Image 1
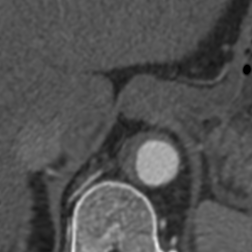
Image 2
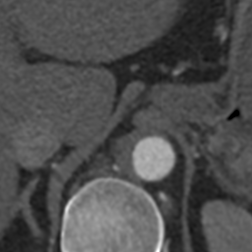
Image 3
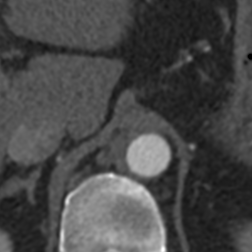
Consecutive axial CT angiography images running from head to feet.
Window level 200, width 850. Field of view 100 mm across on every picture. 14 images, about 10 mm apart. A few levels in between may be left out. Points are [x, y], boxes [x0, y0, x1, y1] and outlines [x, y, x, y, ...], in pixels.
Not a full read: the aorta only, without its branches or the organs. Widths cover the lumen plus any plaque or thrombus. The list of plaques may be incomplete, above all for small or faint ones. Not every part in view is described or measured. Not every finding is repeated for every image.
Image 1. Descending thoracic aorta outline [145, 129, 155, 129, 169, 136, 179, 153, 176, 172, 160, 186, 136, 184, 126, 175, 121, 164, 121, 153, 126, 141]: not aneurysmal, dissected or narrowed, diameter about 23 mm. Patent lumen: [157, 162], on the left posterior side. Non-calcified wall material: [131, 152], on the right anterior side.
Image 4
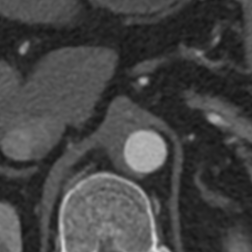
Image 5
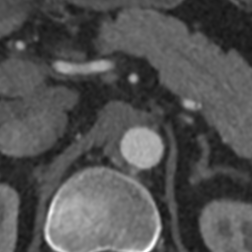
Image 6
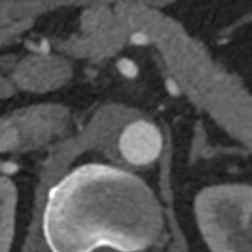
Image 5. Aorta outline [128, 119, 141, 119, 149, 123, 160, 139, 159, 158, 140, 171, 127, 171, 119, 167, 109, 153, 109, 140, 114, 130]: no aneurysm, dissection or stenosis, 21 x 21 mm. Patent lumen: [141, 147], on the left side. Non-calcified wall material: [115, 145], along the right wall.
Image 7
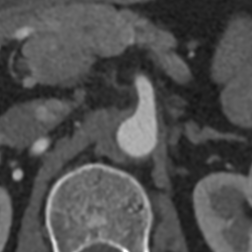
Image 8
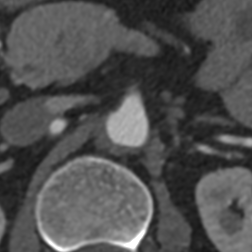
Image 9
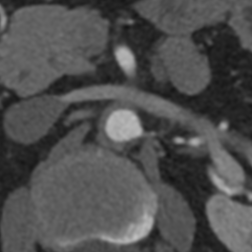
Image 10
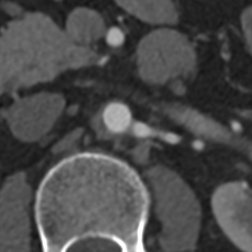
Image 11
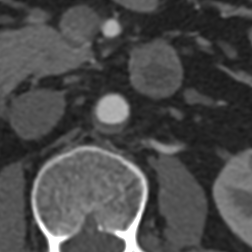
Image 8. Abdominal aorta outline [111, 109, 142, 114, 147, 121, 144, 139, 128, 154, 111, 154, 97, 140, 97, 123]: no aneurysm, dissection or stenosis, about 19 mm across. Patent lumen: [127, 128], along the left anterior wall. Non-calcified wall material: [109, 144], along the right posterior wall.
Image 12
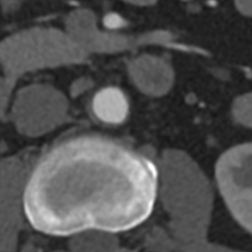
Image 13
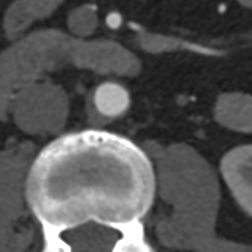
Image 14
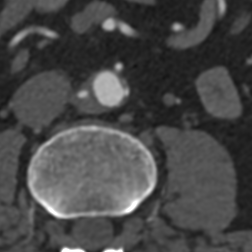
Image 14. Abdominal aorta outline [94, 72, 110, 72, 123, 89, 123, 98, 109, 110, 100, 113, 89, 113, 77, 104, 77, 91]: no aneurysm, dissection or stenosis, 19 x 16 mm. Patent lumen: [108, 89], on the left anterior side. Non-calcified wall material: [87, 99], on the right posterior side.
Summary:
No aneurysm, dissection or stenosis on these images. Atherosclerosis, with non-calcified plaque or thrombus.